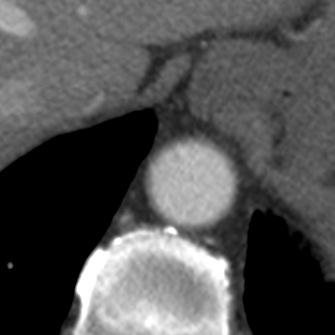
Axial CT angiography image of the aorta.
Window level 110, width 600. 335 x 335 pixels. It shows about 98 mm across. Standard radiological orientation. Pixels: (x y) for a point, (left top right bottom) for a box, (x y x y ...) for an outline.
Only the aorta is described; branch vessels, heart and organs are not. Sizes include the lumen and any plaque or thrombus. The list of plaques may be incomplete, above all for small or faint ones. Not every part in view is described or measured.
Aorta:
Aorta (150 143 234 224): not aneurysmal, dissected or narrowed, about 24 mm across.
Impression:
No aneurysm, dissection or stenosis here.